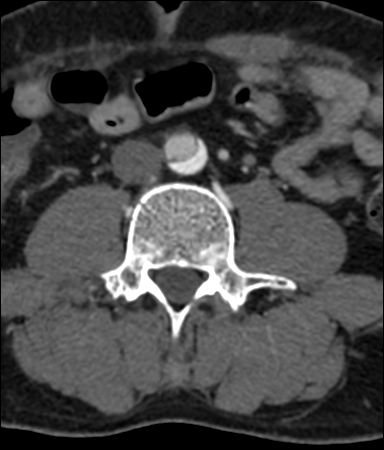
Transverse CT angiography image through the abdomen.
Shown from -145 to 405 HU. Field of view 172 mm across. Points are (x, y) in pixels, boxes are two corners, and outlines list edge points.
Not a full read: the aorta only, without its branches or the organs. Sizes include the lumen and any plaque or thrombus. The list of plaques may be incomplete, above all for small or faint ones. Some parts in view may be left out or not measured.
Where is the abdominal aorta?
Outline (182, 135) (200, 140) (206, 149) (206, 161) (194, 173) (179, 173) (168, 165) (165, 146) (172, 137).
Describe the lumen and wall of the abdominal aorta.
True lumen: (181, 147), along the right anterior wall. False lumen: outline (197, 140) (200, 140) (206, 149) (204, 164) (194, 173) (179, 173) (173, 170) (169, 163) (184, 161) (192, 155) (197, 148), along the left posterior wall, near 320 HU.
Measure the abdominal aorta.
19 x 17 mm.
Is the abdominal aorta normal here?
Dissected, with a true and a false lumen.